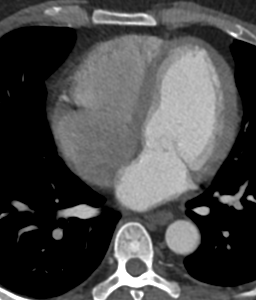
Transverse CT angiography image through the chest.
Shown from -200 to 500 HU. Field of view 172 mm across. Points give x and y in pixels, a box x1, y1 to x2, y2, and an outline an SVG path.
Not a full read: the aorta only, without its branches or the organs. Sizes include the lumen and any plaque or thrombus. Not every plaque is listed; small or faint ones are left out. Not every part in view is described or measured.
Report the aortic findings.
Descending thoracic aorta: outline M178 221L188 222L194 227L197 234L194 246L185 252H178L172 249L168 245L166 239L168 228Z
- finding: normal
- size: diameter about 21 mm